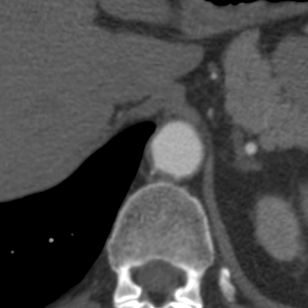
CT angiography of the aorta, axial slice.
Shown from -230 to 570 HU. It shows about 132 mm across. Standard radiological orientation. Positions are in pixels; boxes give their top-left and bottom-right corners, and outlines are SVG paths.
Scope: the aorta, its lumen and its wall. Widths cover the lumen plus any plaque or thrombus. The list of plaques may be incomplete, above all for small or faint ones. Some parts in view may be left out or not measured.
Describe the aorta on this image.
Aorta x1=147 y1=123 x2=200 y2=178: not aneurysmal, dissected or narrowed, diameter about 24 mm. Contrast-filled lumen: about 310 HU.